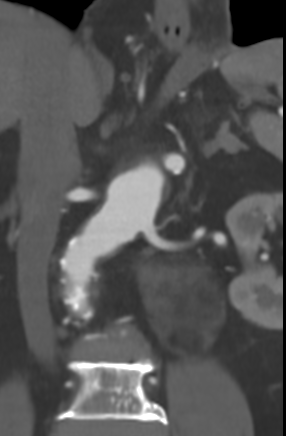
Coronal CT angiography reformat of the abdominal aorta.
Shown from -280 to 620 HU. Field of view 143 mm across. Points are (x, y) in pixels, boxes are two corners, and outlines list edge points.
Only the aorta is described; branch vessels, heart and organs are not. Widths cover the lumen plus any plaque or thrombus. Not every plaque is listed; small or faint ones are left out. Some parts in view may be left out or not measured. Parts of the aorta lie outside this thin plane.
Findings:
Abdominal aorta outline (168, 155) (180, 157) (184, 167) (178, 173) (163, 172) (169, 190) (149, 233) (139, 233) (93, 265) (97, 278) (87, 287) (92, 312) (73, 312) (63, 300) (65, 285) (60, 279) (65, 272) (59, 263) (69, 238) (99, 210) (109, 185) (124, 167) (134, 159) (160, 165): mildly dilated, up to about 26 mm wide on this picture. Contrast-filled lumen: outline (143, 163) (153, 163) (164, 177) (161, 199) (149, 233) (139, 231) (135, 236) (128, 236) (124, 243) (98, 257) (93, 265) (95, 273) (87, 287) (81, 287) (77, 297) (72, 293) (67, 296) (66, 285) (60, 280) (65, 275) (65, 251) (104, 204) (112, 180), about 380 HU. Non-calcified plaque or thrombus: (136, 162); outline (165, 182) (169, 183) (169, 190) (163, 199) (162, 190). Wall calcification: (76, 305).
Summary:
Mild dilatation of the abdominal aorta. Atherosclerosis, with calcified plaque and non-calcified plaque or thrombus.